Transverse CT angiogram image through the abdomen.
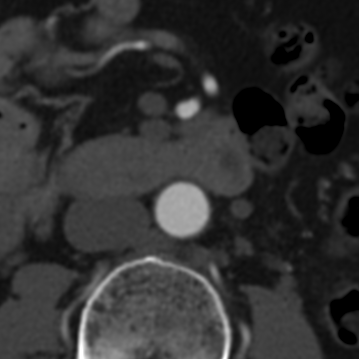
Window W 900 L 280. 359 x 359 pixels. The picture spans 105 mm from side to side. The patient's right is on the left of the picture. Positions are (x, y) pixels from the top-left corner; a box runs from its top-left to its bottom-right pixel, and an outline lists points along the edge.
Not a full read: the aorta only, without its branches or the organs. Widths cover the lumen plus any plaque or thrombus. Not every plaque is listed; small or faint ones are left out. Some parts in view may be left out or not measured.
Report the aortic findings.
Abdominal aorta outline (173, 184) (193, 184) (208, 203) (208, 217) (193, 234) (170, 234) (156, 220) (156, 203): no aneurysm, dissection or stenosis, measuring 16 by 15 mm.